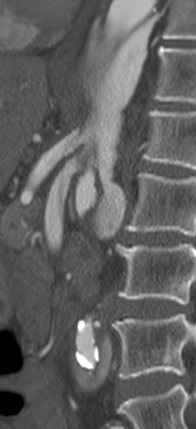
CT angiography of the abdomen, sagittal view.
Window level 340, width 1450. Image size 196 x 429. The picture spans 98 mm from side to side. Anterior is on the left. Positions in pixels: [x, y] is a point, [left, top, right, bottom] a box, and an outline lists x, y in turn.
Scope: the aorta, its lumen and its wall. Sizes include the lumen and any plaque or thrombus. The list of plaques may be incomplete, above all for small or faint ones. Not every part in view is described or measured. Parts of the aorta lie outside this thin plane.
Findings:
Aorta from the descending thoracic part to the abdominal part outline [112, 0, 157, 0, 158, 15, 134, 93, 121, 111, 117, 157, 111, 169, 111, 180, 125, 192, 123, 220, 114, 235, 99, 238, 86, 220, 91, 217, 77, 212, 79, 179, 69, 169, 67, 136, 89, 115, 83, 61, 93, 25]: dissection, with two lumens, greatest width here about 29 mm. True lumen: [85, 183]; [87, 136]; [119, 17]. False lumen: [110, 100], near 510 HU.
Abdominal aorta [73, 316, 114, 388]: dissection, up to about 18 mm wide on this picture. True lumen: [86, 340], about 610 HU. False lumen: [105, 359], about 280 HU. Calcified plaque: [79, 358]; [81, 324]; [96, 355].
Impression:
Dissection of the descending thoracic aorta and abdominal aorta. Calcified plaque.